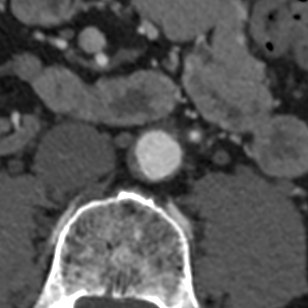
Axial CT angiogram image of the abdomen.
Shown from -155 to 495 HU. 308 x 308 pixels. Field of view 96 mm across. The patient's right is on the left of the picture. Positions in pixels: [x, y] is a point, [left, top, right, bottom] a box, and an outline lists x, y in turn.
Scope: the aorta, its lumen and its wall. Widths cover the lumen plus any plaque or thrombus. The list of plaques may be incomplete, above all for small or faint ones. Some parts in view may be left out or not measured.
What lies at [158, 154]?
Lumen of the abdominal aorta.
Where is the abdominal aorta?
[137, 131, 180, 177].
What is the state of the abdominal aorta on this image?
Not aneurysmal, dissected or narrowed.
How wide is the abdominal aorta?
About 14 mm across.
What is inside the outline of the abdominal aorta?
Lumen: about 310 HU.